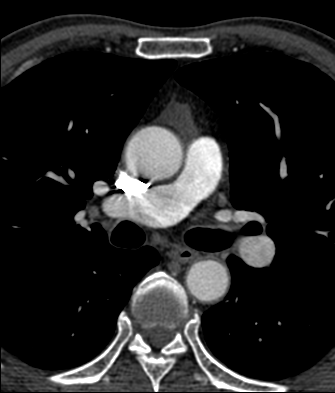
Transverse CT angiogram image through the chest.
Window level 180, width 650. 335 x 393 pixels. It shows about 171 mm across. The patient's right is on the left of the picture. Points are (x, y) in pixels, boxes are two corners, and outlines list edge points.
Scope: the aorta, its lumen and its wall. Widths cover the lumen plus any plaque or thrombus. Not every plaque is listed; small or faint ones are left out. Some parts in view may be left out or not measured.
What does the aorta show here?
Proximal ascending aorta: (126, 127)-(182, 178)
- finding: no aneurysm, dissection or stenosis
- size: measuring 30 by 27 mm
Descending thoracic aorta: (187, 261)-(227, 300)
- finding: not aneurysmal, dissected or narrowed
- size: 21 x 20 mm